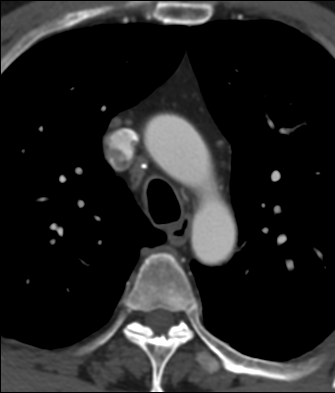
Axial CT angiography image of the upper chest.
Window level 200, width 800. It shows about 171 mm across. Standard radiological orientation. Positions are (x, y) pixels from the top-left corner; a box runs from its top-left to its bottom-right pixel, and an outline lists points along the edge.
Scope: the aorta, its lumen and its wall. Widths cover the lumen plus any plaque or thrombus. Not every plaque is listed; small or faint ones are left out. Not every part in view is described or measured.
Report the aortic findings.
Aortic arch outline (159, 115) (174, 115) (181, 118) (198, 134) (206, 148) (216, 195) (227, 208) (233, 224) (232, 248) (226, 257) (217, 262) (203, 261) (193, 247) (193, 223) (202, 204) (202, 193) (194, 186) (172, 176) (157, 163) (145, 144) (147, 126) (153, 118): single lumen, without aneurysm or stenosis, cut lengthwise, about 25 mm wide.